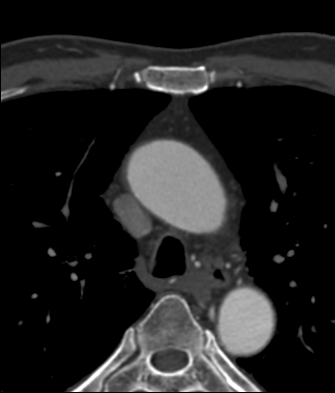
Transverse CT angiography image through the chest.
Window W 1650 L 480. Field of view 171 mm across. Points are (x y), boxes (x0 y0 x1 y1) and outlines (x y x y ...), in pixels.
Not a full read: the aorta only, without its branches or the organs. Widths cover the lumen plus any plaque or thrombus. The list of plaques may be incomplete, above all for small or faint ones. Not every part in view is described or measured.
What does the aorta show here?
Ascending aorta: outline (156 140 173 140 187 145 209 164 224 196 223 219 214 231 193 232 179 228 145 207 132 191 127 178 130 158 138 148)
- finding: borderline calibre; not dissected or narrowed
- size: short axis about 38 mm (oblique cut)
Descending aorta: outline (240 287 248 287 260 292 270 304 273 312 273 329 270 337 258 350 248 354 233 354 228 351 220 342 217 332 221 304 229 292)
- finding: wider than usual
- size: diameter about 32 mm